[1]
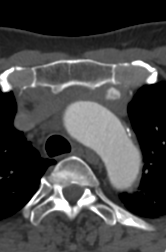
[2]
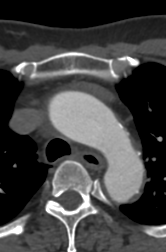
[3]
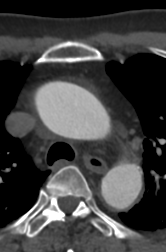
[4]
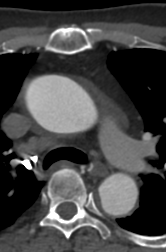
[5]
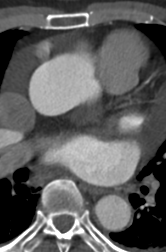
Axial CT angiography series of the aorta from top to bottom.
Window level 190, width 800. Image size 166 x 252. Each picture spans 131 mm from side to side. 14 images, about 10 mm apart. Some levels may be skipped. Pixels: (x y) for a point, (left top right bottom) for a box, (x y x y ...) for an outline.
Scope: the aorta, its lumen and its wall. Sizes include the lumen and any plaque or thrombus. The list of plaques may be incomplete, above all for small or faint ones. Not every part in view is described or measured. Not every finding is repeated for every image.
Image 1. Aortic arch outline (77 101 93 101 103 106 117 118 120 118 135 136 136 148 139 153 139 182 134 189 130 191 122 191 118 189 111 182 106 165 101 157 92 148 77 140 67 131 64 124 64 114 67 108 72 103): no aneurysm, dissection or stenosis, cut lengthwise, about 33 mm wide. Non-calcified plaque or thrombus: (133 138); (134 185).
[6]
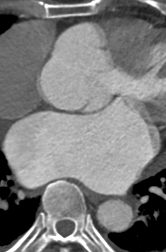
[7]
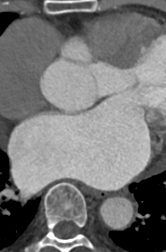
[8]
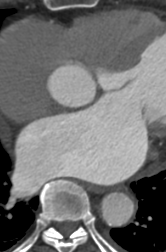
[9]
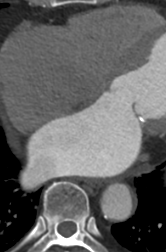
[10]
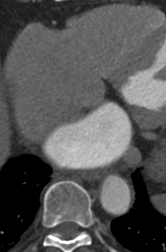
Image 7. Descending aorta outline (114 197 121 197 128 200 132 208 130 219 121 229 113 228 105 221 101 214 101 206 108 198): single lumen, without aneurysm or stenosis, 26 x 25 mm.
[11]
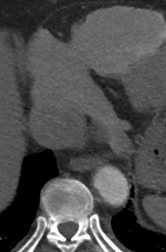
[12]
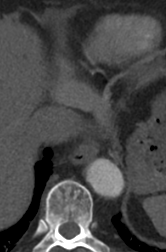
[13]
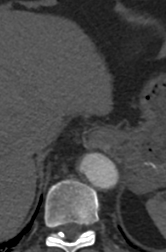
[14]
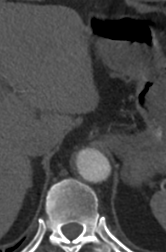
Image 13. Aorta outline (89 154 100 154 111 162 117 173 116 181 113 184 108 187 94 185 87 175 80 169 84 158): no aneurysm, dissection or stenosis, short axis about 23 mm (oblique cut).
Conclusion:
Mild dilatation of the ascending aorta, aortic arch and descending aorta, seen from images 2 to 5. No dissection or stenosis on these images. Atherosclerosis, with calcified plaque and non-calcified plaque or thrombus.